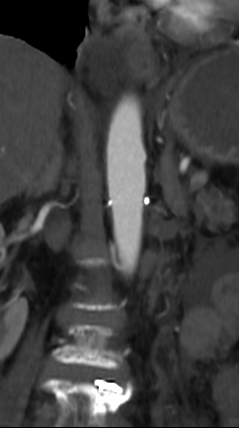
Coronal CT angiography reformat of the abdominal aorta.
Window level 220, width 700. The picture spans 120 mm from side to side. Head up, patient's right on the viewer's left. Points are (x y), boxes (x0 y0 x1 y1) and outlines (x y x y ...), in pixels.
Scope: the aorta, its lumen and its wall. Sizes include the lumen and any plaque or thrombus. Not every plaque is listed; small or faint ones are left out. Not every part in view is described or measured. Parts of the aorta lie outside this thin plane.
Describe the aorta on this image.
Aorta from the diaphragm to the abdominal part (108 101 148 267): single lumen, without aneurysm or stenosis, up to about 18 mm wide on this picture. Wall calcification: (110 202); (146 200).